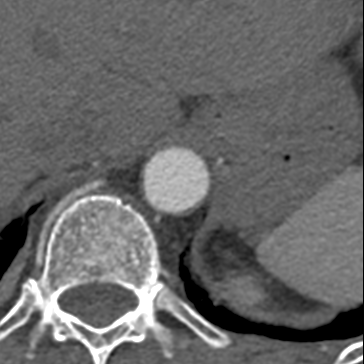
Transverse CT angiography image through the aorta.
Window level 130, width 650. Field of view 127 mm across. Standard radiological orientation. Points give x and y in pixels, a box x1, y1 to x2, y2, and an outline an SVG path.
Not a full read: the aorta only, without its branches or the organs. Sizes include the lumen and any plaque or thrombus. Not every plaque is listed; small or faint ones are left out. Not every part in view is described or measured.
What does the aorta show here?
Aorta: x1=142 y1=148 x2=208 y2=211
- finding: single lumen, without aneurysm or stenosis
- size: 24 x 22 mm
- contrast-filled lumen: near 260 HU